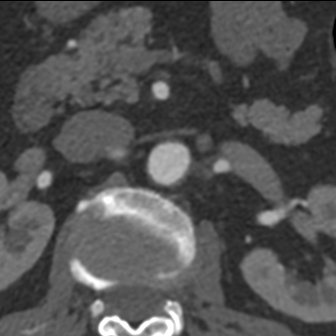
Transverse CT angiography image through the abdomen.
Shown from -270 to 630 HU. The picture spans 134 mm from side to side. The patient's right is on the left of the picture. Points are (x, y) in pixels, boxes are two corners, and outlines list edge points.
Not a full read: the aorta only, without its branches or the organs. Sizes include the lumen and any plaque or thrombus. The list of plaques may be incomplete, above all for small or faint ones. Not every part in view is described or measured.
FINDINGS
Abdominal aorta (149, 144)-(188, 184): not aneurysmal, dissected or narrowed, 18 x 15 mm. Patent lumen: near 330 HU.
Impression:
No aneurysm, dissection or stenosis here.